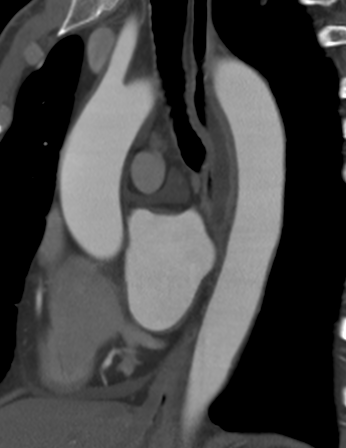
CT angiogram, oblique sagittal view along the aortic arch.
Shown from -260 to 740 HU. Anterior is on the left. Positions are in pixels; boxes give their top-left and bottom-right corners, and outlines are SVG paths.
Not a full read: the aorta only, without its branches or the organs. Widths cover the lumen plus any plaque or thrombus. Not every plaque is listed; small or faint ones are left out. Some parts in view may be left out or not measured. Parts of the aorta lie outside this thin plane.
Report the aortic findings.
Ascending aorta x1=61 y1=73 x2=153 y2=228: single lumen, without aneurysm or stenosis.
Descending aorta outline M225 61L240 62L251 70L266 87L275 107L282 134L280 213L275 244L267 260L253 314L224 378L188 426L184 423L188 419L184 417L193 359L227 256L238 206L236 140L216 92V66Z: no aneurysm, dissection or stenosis.